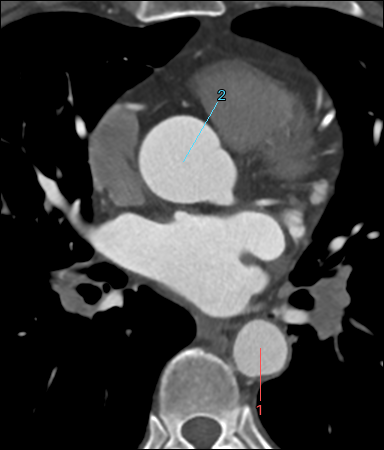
CT angiography of the chest, axial slice.
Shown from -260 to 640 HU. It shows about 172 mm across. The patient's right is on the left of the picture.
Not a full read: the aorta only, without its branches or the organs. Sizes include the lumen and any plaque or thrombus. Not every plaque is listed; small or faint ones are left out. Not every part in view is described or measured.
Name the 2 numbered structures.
1. Lumen of the descending aorta.
2. Lumen of the proximal ascending aorta.
Mild dilatation of the proximal ascending aorta.